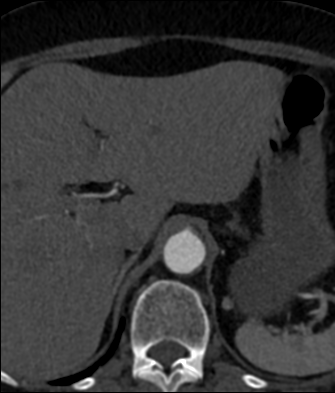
Transverse CT angiography image through the aorta.
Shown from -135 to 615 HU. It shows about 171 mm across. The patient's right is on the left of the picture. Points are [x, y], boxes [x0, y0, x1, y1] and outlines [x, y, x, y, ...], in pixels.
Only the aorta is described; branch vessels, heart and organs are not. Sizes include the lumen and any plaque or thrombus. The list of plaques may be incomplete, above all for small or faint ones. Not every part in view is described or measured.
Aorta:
Aorta [164, 231, 203, 273]: no aneurysm, dissection or stenosis, 22 x 20 mm. Lumen: about 350 HU.
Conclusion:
No aneurysm, dissection or stenosis here.